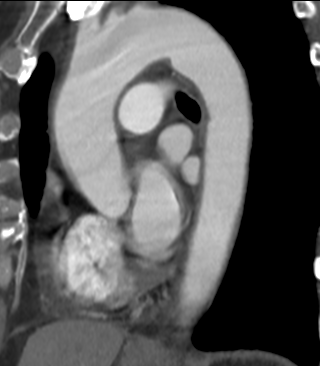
CT angiography, oblique sagittal view along the aortic arch.
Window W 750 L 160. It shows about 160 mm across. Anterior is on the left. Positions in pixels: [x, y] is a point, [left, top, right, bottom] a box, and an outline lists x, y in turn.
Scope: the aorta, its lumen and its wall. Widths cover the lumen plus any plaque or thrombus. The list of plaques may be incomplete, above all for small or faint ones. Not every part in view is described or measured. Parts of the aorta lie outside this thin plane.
FINDINGS
Aorta from the ascending part to the descending thoracic part outline [140, 5, 180, 10, 208, 25, 237, 63, 246, 95, 247, 184, 237, 231, 207, 295, 192, 306, 184, 303, 182, 286, 204, 184, 210, 119, 196, 83, 174, 69, 165, 56, 147, 64, 122, 88, 113, 105, 120, 169, 60, 168, 55, 109, 75, 45, 92, 28]: no aneurysm, dissection or stenosis, up to about 32 mm wide on this picture.
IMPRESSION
No aneurysm, dissection or stenosis here.